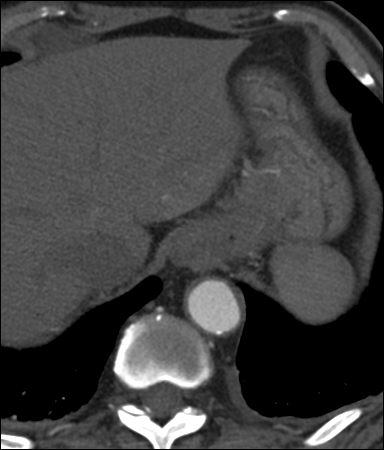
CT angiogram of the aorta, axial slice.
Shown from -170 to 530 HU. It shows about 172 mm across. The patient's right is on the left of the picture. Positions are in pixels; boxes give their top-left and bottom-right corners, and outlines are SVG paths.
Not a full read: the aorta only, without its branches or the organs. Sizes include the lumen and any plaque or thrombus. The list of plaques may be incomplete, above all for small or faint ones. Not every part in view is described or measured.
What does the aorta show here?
Aorta x1=186 y1=275 x2=243 y2=333: non-enhancing thickening of the wall, 28 x 24 mm. Contrast-filled lumen: (x=212, y=304), 75% of the cross-section, about 300 HU. Wall thickening: outline M207 275L219 276L221 281L208 279L189 290L198 278Z, on the right anterior side; outline M225 281L231 282L242 294L243 312L239 311L236 299Z, along the left anterior wall. Calcified plaque: (x=218, y=332), along the posterior wall.